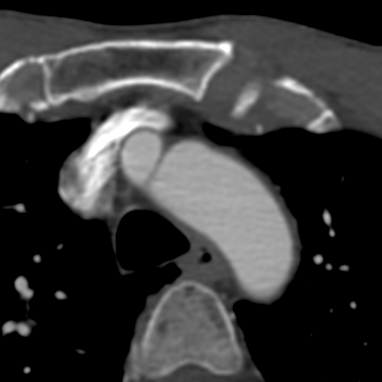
CT angiogram of the upper chest, axial slice.
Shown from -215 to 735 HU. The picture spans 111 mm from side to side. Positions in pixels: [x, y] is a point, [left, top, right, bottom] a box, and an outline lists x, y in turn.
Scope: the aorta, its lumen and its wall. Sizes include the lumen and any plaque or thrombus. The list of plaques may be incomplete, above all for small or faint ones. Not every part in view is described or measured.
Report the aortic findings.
Aortic arch outline [133, 129, 154, 129, 165, 150, 183, 141, 202, 143, 244, 166, 265, 187, 290, 235, 290, 266, 283, 282, 271, 294, 249, 292, 214, 241, 175, 216, 123, 171, 123, 139]: normal, seen along its length, about 22 mm in width. Contrast-filled lumen: near 400 HU.